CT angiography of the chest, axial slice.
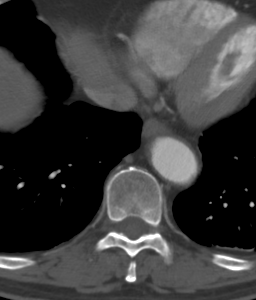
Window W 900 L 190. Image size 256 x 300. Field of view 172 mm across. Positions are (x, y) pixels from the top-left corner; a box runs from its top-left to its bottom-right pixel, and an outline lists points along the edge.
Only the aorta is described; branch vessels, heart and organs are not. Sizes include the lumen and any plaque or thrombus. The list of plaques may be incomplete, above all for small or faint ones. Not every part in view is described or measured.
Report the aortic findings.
Descending thoracic aorta (152, 138)-(195, 181): not aneurysmal, dissected or narrowed, short axis about 25 mm (oblique cut).